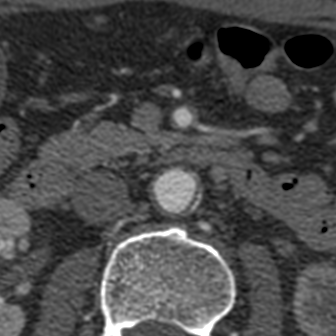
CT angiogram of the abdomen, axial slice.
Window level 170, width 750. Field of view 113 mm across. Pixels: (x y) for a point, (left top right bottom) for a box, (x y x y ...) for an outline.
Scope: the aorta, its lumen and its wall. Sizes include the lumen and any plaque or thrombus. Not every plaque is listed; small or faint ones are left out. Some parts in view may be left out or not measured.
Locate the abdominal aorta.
(155 170 200 211).
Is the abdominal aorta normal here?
Not aneurysmal, dissected or narrowed.
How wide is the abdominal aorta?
16 x 14 mm.
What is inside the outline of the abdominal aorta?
Contrast-filled lumen: about 290 HU.